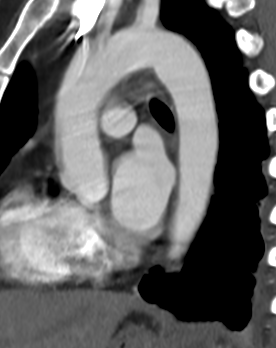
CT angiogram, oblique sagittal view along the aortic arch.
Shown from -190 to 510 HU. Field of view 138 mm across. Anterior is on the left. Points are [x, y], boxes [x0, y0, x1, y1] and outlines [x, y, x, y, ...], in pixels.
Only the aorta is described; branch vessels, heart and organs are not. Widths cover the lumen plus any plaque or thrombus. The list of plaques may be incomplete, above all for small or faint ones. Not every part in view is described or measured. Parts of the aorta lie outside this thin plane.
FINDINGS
Aorta from the ascending part to the descending thoracic part outline [109, 21, 111, 33, 153, 28, 178, 35, 207, 75, 217, 144, 204, 210, 179, 257, 170, 251, 180, 126, 172, 94, 153, 67, 135, 69, 109, 89, 97, 108, 89, 149, 56, 149, 57, 94, 67, 68, 82, 40, 105, 30, 102, 24]: not aneurysmal, dissected or narrowed, up to about 25 mm wide on this picture.
Summary:
No aneurysm, dissection or stenosis here.